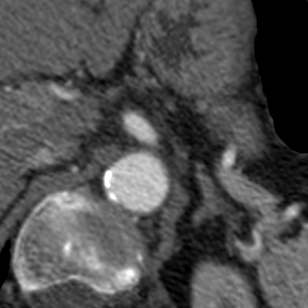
Axial CT angiogram image of the aorta.
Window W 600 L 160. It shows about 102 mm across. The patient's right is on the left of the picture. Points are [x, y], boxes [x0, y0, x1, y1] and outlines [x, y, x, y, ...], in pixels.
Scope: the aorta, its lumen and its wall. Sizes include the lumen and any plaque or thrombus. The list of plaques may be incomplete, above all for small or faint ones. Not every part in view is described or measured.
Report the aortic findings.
Aorta: outline [133, 153, 152, 155, 164, 169, 166, 192, 150, 210, 131, 210, 107, 196, 111, 167]
- finding: not aneurysmal, dissected or narrowed
- size: diameter about 20 mm
- patent lumen: near 310 HU